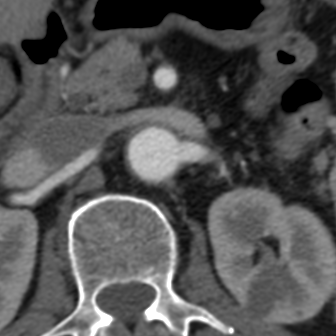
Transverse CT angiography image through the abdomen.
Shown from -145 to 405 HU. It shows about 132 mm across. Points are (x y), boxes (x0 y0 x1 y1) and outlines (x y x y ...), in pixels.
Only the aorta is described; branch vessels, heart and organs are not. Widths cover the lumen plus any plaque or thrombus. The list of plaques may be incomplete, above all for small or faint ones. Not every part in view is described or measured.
Findings:
Abdominal aorta (128 129 182 179): single lumen, without aneurysm or stenosis, about 21 mm across.
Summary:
No aneurysm, dissection or stenosis here.